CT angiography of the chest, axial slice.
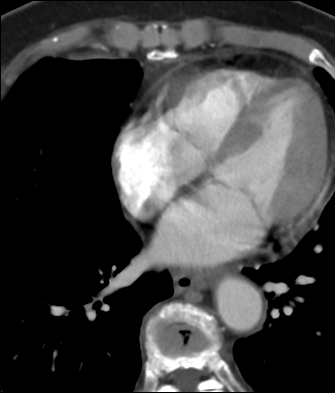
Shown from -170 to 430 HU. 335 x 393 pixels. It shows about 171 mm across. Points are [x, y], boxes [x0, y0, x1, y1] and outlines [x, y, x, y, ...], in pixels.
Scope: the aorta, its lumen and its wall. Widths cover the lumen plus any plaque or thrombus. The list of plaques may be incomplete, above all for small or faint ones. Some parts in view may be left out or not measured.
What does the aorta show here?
Descending aorta: [217, 278, 261, 329]
- finding: no aneurysm, dissection or stenosis
- size: short axis about 22 mm (oblique cut)